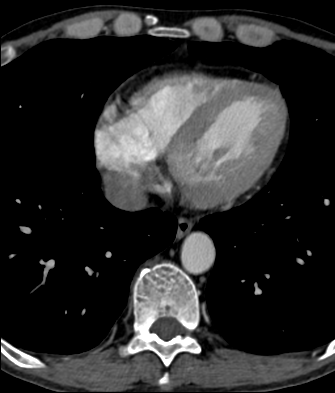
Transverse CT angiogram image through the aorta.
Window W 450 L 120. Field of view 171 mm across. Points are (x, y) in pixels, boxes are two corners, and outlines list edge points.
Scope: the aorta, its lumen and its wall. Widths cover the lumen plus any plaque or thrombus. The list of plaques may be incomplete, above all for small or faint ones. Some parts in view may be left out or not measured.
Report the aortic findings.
Aorta: (182, 233)-(214, 273)
- finding: no aneurysm, dissection or stenosis
- size: measuring 21 by 17 mm